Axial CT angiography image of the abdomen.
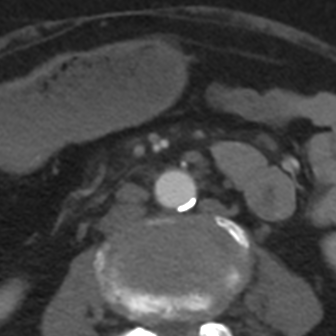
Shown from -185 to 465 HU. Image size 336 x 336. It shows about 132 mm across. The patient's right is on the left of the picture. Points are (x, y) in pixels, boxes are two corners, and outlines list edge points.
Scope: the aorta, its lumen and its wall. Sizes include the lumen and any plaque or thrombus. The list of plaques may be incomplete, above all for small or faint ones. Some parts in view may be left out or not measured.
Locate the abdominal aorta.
(157, 172)-(193, 212).
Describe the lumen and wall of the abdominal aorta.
Patent lumen: near 240 HU. Calcified plaque: (191, 203), along the left posterior wall.
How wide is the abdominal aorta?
Measuring 17 by 14 mm.
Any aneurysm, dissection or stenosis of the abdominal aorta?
No aneurysm, dissection or stenosis.